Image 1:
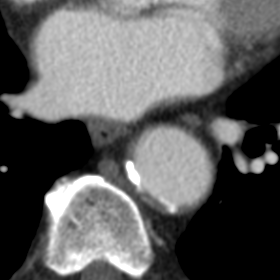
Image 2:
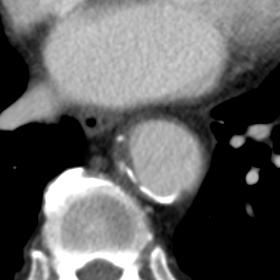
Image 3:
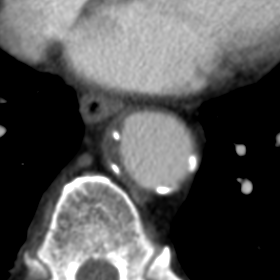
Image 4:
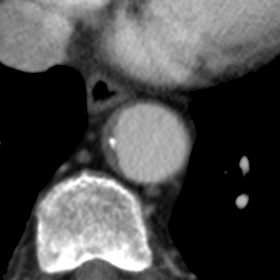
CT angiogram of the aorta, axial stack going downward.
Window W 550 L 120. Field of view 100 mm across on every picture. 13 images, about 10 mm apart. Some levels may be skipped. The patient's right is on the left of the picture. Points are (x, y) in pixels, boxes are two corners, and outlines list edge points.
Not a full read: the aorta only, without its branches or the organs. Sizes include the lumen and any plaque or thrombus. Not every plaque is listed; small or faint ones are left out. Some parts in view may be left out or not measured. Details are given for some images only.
Image 2. Descending aorta (117, 120)-(200, 204): not aneurysmal, dissected or narrowed, diameter about 29 mm. Patent lumen: (165, 156). Non-calcified plaque or thrombus: (122, 151), on the right side. Wall calcification: (168, 199), along the posterior wall.
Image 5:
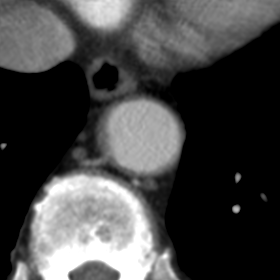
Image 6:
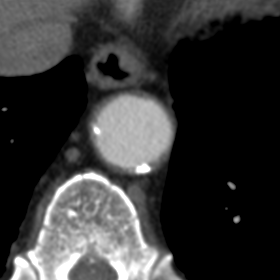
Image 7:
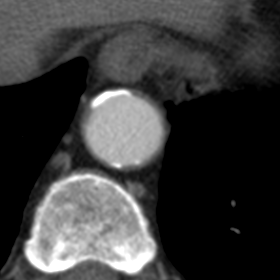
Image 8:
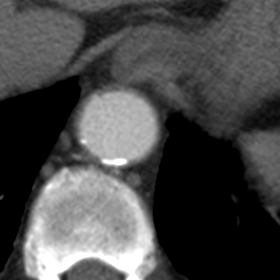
Image 8. Aorta (77, 83)-(157, 164): not aneurysmal, dissected or narrowed, 29 x 29 mm. Patent lumen: (119, 124). Non-calcified plaque or thrombus: (115, 87), on the anterior side. Wall calcification: (84, 141), along the right posterior wall; (119, 161), on the posterior side.
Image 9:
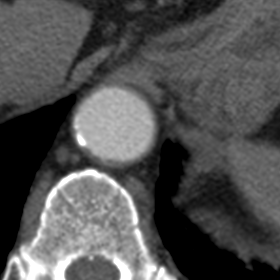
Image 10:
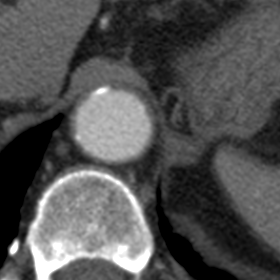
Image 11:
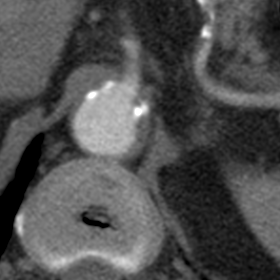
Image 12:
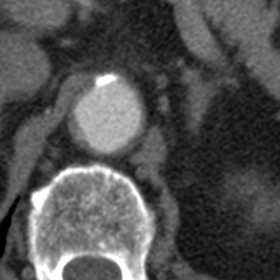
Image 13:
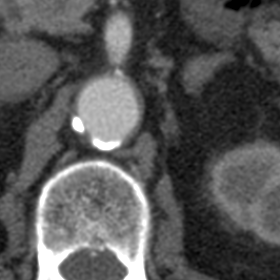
Image 9. Aorta (73, 87)-(155, 166): mild dilatation, measuring 29 by 28 mm. Wall calcification: (81, 141), along the right wall.
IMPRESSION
Mild dilatation of the aorta, seen from images 9 to 13. No dissection or stenosis on these images. Calcified and non-calcified wall material.